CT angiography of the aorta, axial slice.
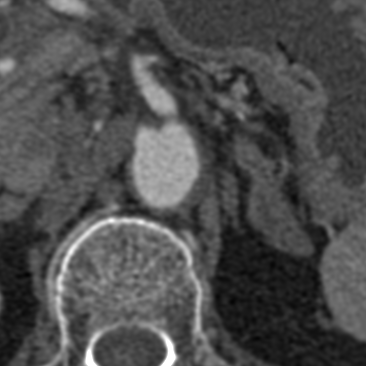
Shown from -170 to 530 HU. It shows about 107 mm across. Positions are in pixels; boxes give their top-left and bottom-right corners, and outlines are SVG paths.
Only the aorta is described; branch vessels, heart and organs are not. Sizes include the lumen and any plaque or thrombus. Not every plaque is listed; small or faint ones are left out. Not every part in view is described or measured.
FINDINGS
Aorta x1=134 y1=132 x2=205 y2=211: no aneurysm, dissection or stenosis, short axis about 20 mm (oblique cut). Contrast-filled lumen: near 280 HU. Non-calcified wall material: outline M199 168L205 172V190L200 200L184 211H172L174 203L192 186Z, along the left posterior wall.
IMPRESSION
No aneurysm, dissection or stenosis here. Non-calcified plaque or thrombus.